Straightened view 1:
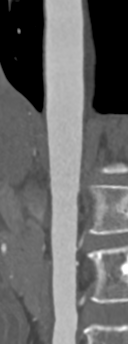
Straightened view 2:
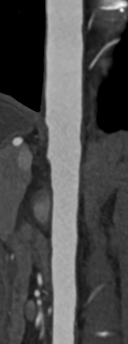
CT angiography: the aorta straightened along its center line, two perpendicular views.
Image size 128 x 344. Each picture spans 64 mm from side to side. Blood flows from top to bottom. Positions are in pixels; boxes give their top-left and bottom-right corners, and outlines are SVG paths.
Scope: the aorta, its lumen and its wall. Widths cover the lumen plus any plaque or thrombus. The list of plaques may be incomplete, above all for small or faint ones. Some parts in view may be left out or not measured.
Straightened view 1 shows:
Aorta from the descending thoracic part to the abdominal part outline M47 0H80L81 9L82 109L78 183L74 198L76 206L74 343H53L57 317L53 290V194L47 119Z: single lumen, without aneurysm or stenosis, up to about 18 mm wide on this picture.
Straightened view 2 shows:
Aorta from the descending thoracic part to the abdominal part outline M48 0H81V96L78 137L80 150L74 222L76 232L73 258L75 298L72 343H54L53 340L54 189L52 164L48 157L50 134L46 123Z: single lumen, without aneurysm or stenosis, greatest width here about 18 mm.
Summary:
No aneurysm, dissection or stenosis here.